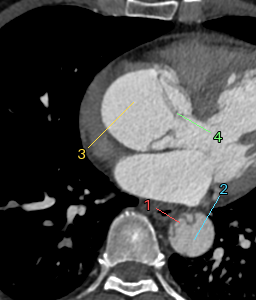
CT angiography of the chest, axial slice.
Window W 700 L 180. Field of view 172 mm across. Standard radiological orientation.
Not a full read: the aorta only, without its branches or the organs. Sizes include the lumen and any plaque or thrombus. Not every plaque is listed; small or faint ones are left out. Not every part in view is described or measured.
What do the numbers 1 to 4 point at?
1. True lumen of the descending aorta.
2. False lumen of the descending aorta.
3. False lumen of the proximal ascending aorta.
4. True lumen of the proximal ascending aorta.
Dissection of the proximal ascending aorta and descending aorta. The ascending aorta is involved: Stanford type A.